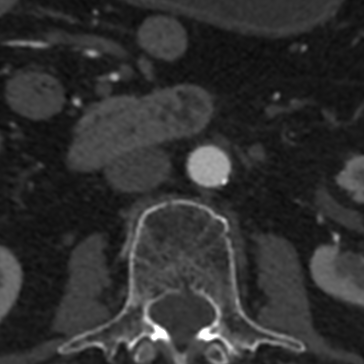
Axial CT angiography image of the abdomen.
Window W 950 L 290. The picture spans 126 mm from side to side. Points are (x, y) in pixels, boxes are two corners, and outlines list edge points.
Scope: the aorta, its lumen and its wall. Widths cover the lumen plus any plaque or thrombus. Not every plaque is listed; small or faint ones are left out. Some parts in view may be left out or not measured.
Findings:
Abdominal aorta (191, 149)-(227, 185): not aneurysmal, dissected or narrowed, about 14 mm across. Wall calcification: (223, 181), along the left posterior wall.
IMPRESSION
No aneurysm, dissection or stenosis here. Atherosclerosis, with aortic wall calcification.